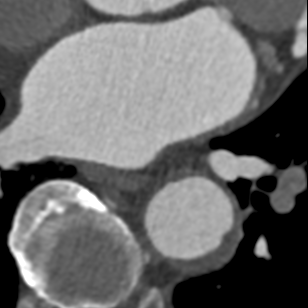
CT angiography of the chest, axial slice.
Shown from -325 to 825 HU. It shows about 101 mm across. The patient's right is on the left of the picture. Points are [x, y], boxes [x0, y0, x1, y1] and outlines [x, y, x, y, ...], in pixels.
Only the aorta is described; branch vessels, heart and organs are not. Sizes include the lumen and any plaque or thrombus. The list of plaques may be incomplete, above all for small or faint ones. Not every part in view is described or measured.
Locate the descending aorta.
[146, 176, 235, 263].
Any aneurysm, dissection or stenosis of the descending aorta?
Not aneurysmal, dissected or narrowed.
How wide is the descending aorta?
Measuring 30 by 28 mm.
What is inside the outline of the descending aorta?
Contrast-filled lumen: about 430 HU. Non-calcified wall material: [222, 248], along the left posterior wall.